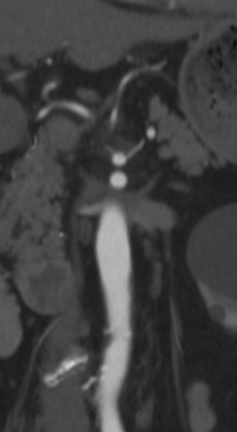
CT angiography of the abdomen, coronal view.
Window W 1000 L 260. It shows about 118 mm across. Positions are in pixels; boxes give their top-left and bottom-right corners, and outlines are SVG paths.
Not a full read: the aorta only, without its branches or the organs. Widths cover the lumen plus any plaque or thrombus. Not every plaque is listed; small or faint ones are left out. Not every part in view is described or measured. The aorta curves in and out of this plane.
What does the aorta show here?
Abdominal aorta x1=96 y1=206 x2=135 y2=414: not aneurysmal, dissected or narrowed, up to about 16 mm wide on this picture. Non-calcified plaque or thrombus: (x=108, y=340); (x=131, y=287); (x=131, y=320).